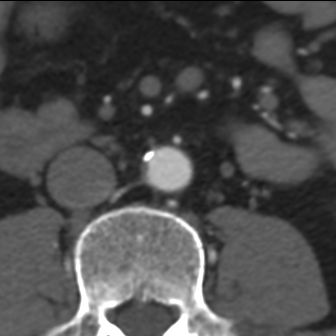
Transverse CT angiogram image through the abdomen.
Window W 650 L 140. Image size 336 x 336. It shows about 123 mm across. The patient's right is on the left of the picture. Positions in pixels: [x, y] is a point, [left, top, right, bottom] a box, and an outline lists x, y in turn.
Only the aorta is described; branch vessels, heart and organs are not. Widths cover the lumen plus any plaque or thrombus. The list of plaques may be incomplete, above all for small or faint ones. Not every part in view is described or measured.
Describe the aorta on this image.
Abdominal aorta outline [153, 147, 174, 147, 187, 158, 190, 177, 177, 190, 158, 191, 144, 177, 144, 159]: single lumen, without aneurysm or stenosis, about 17 mm across. Patent lumen: outline [166, 147, 182, 154, 190, 167, 190, 177, 185, 184, 173, 190, 155, 186, 147, 176, 149, 165, 154, 162, 153, 156, 162, 156], about 280 HU. Wall calcification: [149, 155], on the right anterior side.